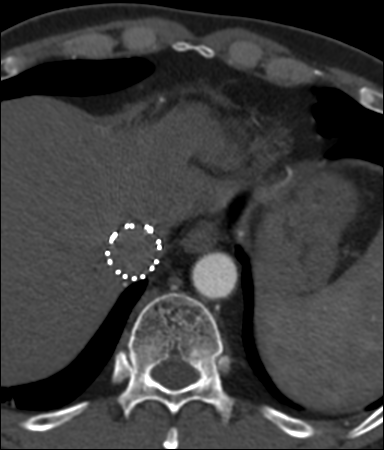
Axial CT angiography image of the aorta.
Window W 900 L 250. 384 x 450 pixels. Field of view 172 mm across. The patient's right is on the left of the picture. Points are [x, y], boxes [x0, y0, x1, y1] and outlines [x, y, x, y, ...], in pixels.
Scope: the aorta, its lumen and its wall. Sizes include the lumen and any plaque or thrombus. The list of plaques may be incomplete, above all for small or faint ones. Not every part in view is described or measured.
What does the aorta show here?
Aorta [192, 252, 236, 297]: no aneurysm, dissection or stenosis, about 20 mm across.